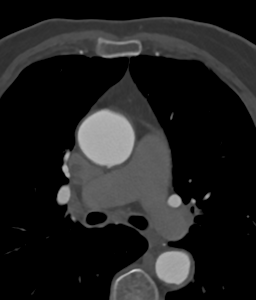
Axial CT angiography image of the chest.
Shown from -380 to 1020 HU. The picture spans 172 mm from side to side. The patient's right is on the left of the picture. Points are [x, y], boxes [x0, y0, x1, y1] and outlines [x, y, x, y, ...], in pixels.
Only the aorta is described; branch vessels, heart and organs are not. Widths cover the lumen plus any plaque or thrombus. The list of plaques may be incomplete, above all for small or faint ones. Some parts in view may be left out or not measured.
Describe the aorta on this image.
[{"segment": "ascending aorta", "location": "[77, 109, 134, 167]", "finding": "slightly wide (borderline), with no dissection or stenosis", "size": "39 x 38 mm"},
{"segment": "descending thoracic aorta", "location": "[155, 251, 190, 284]", "finding": "single lumen, without aneurysm or stenosis", "size": "25 x 23 mm", "patent lumen": "near 510 HU"}]